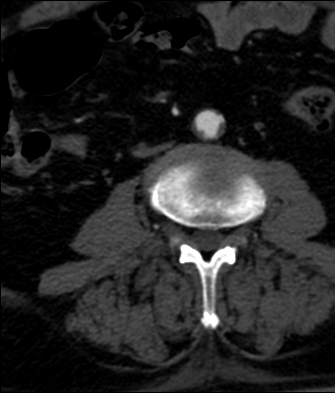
Transverse CT angiogram image through the abdomen.
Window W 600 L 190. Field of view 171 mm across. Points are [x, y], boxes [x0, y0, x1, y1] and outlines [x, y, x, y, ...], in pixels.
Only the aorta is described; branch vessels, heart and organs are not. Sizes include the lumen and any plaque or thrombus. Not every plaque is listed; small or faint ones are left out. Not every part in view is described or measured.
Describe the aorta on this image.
Abdominal aorta [193, 109, 224, 139]: not aneurysmal, dissected or narrowed, measuring 17 by 16 mm. Contrast-filled lumen: [208, 122], near 300 HU. Non-calcified plaque or thrombus: outline [194, 123, 203, 130, 204, 139, 194, 131], on the right posterior side; [220, 130], along the left posterior wall.